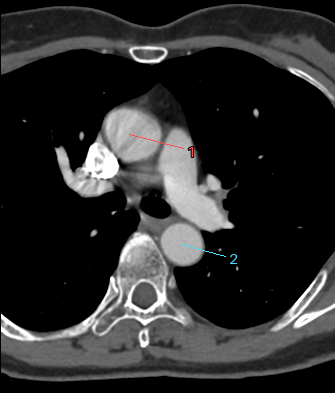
Transverse CT angiography image through the chest.
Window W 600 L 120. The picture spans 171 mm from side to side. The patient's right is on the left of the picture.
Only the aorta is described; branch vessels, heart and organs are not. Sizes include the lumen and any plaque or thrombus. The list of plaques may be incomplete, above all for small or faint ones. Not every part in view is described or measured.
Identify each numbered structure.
1. Lumen of the ascending aorta.
2. Lumen of the descending aorta.
No aneurysm, dissection or stenosis here.